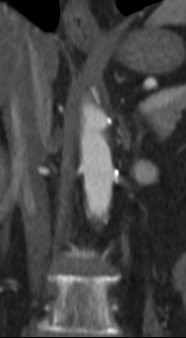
Coronal CT angiography reformat of the abdominal aorta.
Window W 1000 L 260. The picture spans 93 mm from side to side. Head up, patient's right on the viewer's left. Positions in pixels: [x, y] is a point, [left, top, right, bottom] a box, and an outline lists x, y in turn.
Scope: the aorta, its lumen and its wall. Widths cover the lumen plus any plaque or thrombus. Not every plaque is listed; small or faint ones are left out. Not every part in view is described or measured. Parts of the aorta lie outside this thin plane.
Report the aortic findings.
[{"segment": "abdominal aorta", "location": "[81, 103, 113, 219]", "finding": "not aneurysmal, dissected or narrowed", "size": "only partly in this plane", "calcified plaque": "[108, 120]"}]